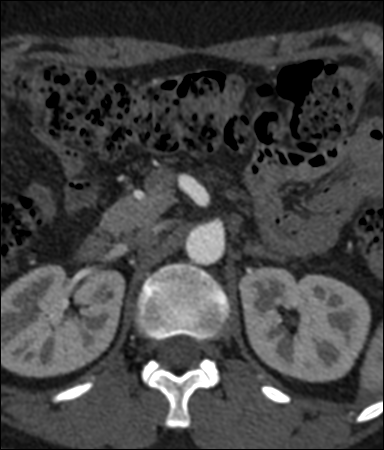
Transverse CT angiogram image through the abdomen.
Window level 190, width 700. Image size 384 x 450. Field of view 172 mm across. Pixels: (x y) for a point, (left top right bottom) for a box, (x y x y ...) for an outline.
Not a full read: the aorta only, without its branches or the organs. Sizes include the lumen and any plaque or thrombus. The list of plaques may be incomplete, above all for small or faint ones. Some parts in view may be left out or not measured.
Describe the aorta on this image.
Abdominal aorta outline (210 224 217 224 222 229 224 248 216 260 203 263 191 256 188 241 195 230): normal, measuring 18 by 16 mm. Patent lumen: about 350 HU.